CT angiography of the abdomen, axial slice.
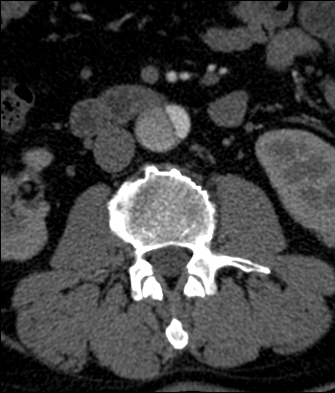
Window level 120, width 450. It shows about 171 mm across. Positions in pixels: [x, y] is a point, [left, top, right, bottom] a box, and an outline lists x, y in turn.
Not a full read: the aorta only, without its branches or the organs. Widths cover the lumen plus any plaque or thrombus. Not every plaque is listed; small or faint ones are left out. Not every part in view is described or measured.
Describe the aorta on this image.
Abdominal aorta: [136, 105, 189, 150]
- finding: dissected, with a true and a false lumen
- size: 29 x 22 mm
- true lumen: [179, 119], on the left anterior side
- false lumen: outline [153, 109, 160, 109, 168, 122, 165, 126, 169, 126, 173, 132, 172, 137, 175, 142, 166, 149, 152, 150, 143, 144, 136, 134, 138, 122, 141, 119, 145, 116, 156, 117, 151, 112], on the right posterior side, about 120 HU